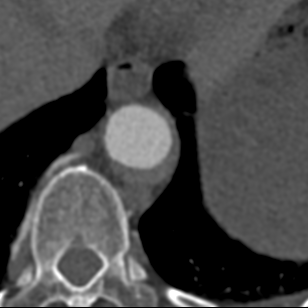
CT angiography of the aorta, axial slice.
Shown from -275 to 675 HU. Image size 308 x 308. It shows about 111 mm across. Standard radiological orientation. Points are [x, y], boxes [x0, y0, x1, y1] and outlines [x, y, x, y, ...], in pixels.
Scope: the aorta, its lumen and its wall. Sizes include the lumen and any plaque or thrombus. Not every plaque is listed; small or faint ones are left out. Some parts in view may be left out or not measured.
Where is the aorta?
Outline [137, 104, 163, 109, 177, 131, 177, 156, 171, 170, 150, 183, 136, 183, 122, 177, 115, 170, 105, 145, 109, 117, 124, 106].
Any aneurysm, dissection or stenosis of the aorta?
Not aneurysmal, dissected or narrowed.
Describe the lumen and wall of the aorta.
Contrast-filled lumen: outline [124, 106, 152, 109, 166, 122, 171, 143, 166, 156, 158, 164, 150, 168, 126, 166, 109, 154, 105, 145, 109, 118], about 350 HU. Non-calcified wall material: [144, 175], on the posterior side; [172, 126], on the left anterior side.
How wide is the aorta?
30 x 26 mm.